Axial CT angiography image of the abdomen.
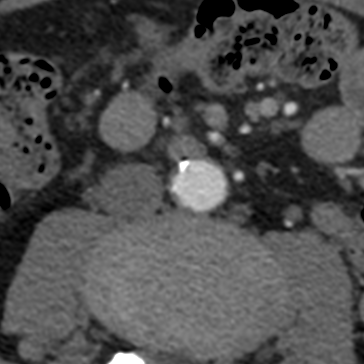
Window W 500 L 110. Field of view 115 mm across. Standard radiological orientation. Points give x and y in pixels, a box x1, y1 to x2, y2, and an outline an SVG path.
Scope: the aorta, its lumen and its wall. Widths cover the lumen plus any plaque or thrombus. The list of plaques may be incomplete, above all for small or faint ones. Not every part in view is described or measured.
Aorta:
Abdominal aorta x1=168 y1=155 x2=224 y2=209: single lumen, without aneurysm or stenosis, about 18 mm across. Lumen: outline M190 161H203L222 174V197L206 209H194L176 193L174 178L189 170Z, about 220 HU. Wall calcification: (x=183, y=164), on the right anterior side.
Summary:
No aneurysm, dissection or stenosis here. Atherosclerosis, with aortic wall calcification.